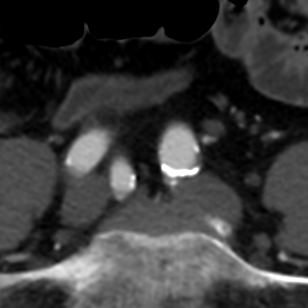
Transverse CT angiogram image through the lower abdomen.
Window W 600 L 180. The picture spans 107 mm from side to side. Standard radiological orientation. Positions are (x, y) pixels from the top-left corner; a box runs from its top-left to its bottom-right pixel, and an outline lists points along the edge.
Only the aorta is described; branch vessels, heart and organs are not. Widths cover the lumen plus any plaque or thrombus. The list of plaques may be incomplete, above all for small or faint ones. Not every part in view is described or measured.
FINDINGS
Left iliac artery (176, 130): no dissection or stenosis seen.
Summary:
No dissection or stenosis here.